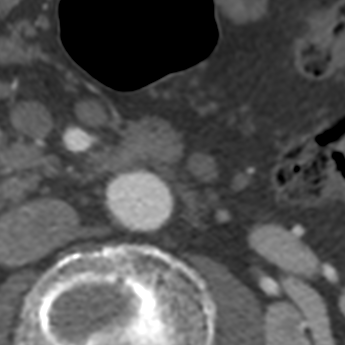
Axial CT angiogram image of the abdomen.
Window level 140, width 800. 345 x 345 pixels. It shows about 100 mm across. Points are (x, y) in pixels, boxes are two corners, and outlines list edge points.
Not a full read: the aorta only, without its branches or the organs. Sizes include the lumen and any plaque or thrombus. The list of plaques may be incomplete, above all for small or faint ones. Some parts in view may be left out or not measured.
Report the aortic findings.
Abdominal aorta (108, 174)-(170, 228): single lumen, without aneurysm or stenosis, 19 x 16 mm.